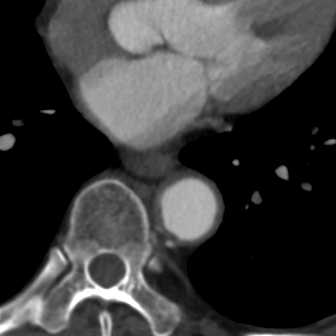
Transverse CT angiogram image through the chest.
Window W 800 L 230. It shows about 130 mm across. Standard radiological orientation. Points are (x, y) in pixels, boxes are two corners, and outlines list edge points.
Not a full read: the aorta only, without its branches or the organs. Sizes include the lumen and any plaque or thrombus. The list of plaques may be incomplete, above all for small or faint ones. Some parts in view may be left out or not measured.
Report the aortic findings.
Descending aorta (161, 178)-(216, 240): not aneurysmal, dissected or narrowed, measuring 24 by 22 mm. Patent lumen: near 380 HU.